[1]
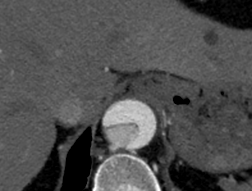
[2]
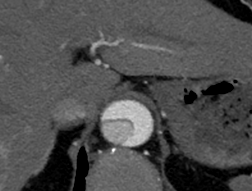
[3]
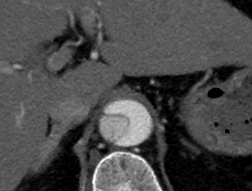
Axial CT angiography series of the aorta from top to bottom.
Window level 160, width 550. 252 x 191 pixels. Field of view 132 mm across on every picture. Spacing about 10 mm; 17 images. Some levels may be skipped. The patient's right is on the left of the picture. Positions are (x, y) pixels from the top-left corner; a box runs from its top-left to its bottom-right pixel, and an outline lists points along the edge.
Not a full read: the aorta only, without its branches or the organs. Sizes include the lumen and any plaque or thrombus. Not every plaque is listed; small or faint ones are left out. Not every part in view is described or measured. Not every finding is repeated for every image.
Image 2. Aorta (102, 100)-(153, 145): dissection, 27 x 24 mm. True lumen: (117, 131), on the right posterior side. False lumen: (140, 120), along the left anterior wall, about 290 HU.
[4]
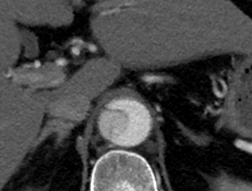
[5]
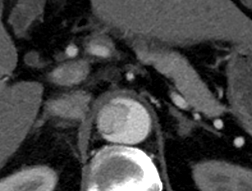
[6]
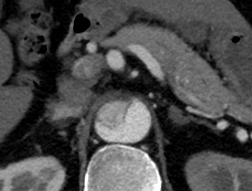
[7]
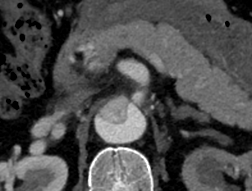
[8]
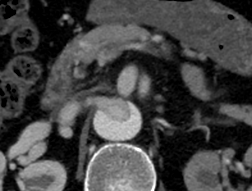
Image 8. Abdominal aorta (93, 94)-(140, 140): dissection, diameter about 25 mm. True lumen: (117, 110), on the anterior side. False lumen: (115, 130), on the posterior side, about 290 HU.
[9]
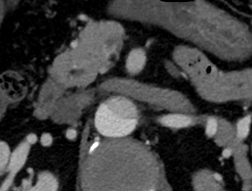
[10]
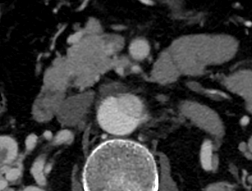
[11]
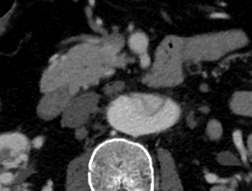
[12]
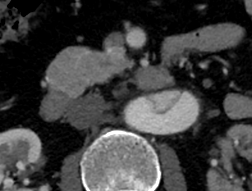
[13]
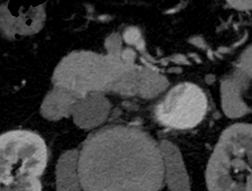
Image 9. Abdominal aorta (95, 97)-(136, 136): dissection, measuring 23 by 20 mm. True lumen: (123, 108), along the left anterior wall. False lumen: (109, 124), on the right posterior side, near 280 HU.
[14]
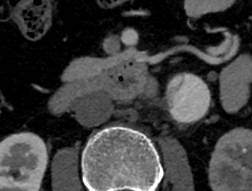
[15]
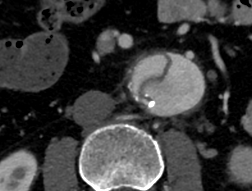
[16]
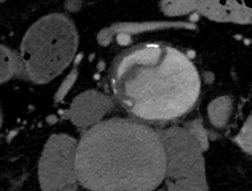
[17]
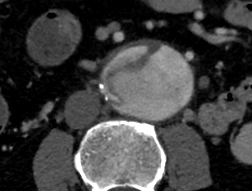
Image 15. Abdominal aorta (128, 54)-(204, 114): dissection, with two lumens, measuring 40 by 32 mm. True lumen: (131, 85), on the right side. False lumen: (181, 88), along the left wall, near 210 HU. Calcified plaque: (151, 104), along the right posterior wall.
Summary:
Dissection of the aorta, seen from images 1 to 17, widest on image 16 (short axis about 39 mm). Calcified plaque.